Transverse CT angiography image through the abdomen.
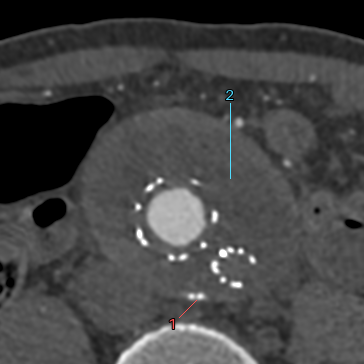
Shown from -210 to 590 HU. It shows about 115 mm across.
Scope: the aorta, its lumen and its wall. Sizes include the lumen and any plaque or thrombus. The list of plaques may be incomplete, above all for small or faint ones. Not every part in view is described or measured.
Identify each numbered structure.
1. Wall calcification in the abdominal aorta.
2. Non-calcified wall material in the abdominal aorta.
Aneurysm of the abdominal aorta. Calcified and non-calcified wall material.